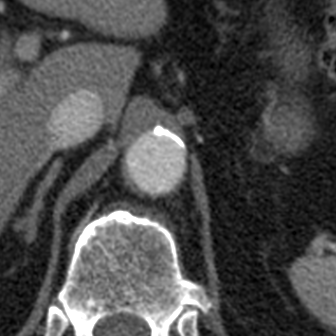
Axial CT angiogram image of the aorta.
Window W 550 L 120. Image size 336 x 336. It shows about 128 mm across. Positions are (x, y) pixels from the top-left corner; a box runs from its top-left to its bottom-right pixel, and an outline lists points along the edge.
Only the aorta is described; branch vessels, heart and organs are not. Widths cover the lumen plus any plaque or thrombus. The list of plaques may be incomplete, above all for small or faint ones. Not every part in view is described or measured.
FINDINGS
Aorta (126, 125)-(185, 191): not aneurysmal, dissected or narrowed, measuring 25 by 22 mm. Wall calcification: (158, 130), on the left anterior side.
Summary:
No aneurysm, dissection or stenosis here. Calcified plaque.